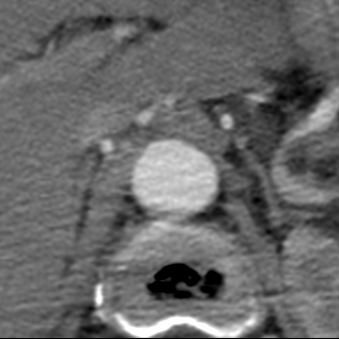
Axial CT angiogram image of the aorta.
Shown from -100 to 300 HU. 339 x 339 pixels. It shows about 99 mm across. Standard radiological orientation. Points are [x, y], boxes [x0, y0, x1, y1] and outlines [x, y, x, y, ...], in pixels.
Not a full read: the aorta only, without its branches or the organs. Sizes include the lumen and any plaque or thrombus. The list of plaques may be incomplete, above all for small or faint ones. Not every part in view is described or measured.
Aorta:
Aorta [131, 139, 215, 217]: no aneurysm, dissection or stenosis, 25 x 22 mm. Contrast-filled lumen: about 210 HU.
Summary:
No aneurysm, dissection or stenosis here.